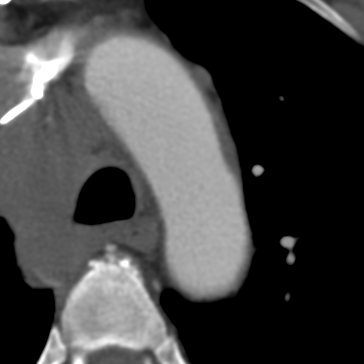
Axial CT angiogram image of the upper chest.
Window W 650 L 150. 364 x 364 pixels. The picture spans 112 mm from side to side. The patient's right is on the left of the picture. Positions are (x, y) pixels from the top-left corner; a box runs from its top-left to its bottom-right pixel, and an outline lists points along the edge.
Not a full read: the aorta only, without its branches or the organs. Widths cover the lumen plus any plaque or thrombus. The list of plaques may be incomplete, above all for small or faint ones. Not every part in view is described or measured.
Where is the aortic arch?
Outline (116, 35) (142, 38) (166, 51) (188, 73) (206, 104) (223, 163) (238, 188) (245, 224) (245, 257) (234, 281) (225, 290) (194, 294) (174, 279) (167, 261) (163, 210) (152, 184) (84, 84) (89, 51).
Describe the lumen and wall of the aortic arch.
Lumen: about 250 HU.
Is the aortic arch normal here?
Single lumen, without aneurysm or stenosis.
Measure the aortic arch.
Seen along its length, about 28 mm in width.